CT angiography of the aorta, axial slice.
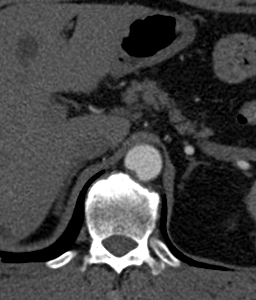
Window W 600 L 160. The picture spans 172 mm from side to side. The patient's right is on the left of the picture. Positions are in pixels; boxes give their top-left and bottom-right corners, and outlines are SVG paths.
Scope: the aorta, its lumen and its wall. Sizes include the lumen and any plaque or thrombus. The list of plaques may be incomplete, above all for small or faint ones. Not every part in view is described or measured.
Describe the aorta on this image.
Aorta: outline M139 146H149L153 148L157 152L160 160L159 171L153 177L145 180L133 177L125 166L127 154L135 147Z
- finding: single lumen, without aneurysm or stenosis
- size: about 24 mm across